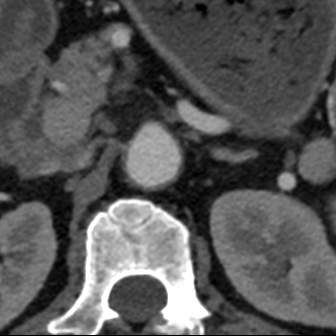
Axial CT angiogram image of the abdomen.
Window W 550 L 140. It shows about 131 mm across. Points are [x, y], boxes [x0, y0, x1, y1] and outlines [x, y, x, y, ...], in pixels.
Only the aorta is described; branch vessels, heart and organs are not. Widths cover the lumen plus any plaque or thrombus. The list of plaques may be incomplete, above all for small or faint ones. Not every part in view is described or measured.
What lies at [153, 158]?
Patent lumen of the abdominal aorta.
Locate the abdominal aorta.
Outline [141, 131, 163, 131, 185, 161, 183, 175, 170, 189, 149, 191, 136, 185, 125, 173, 124, 155].
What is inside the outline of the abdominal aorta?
Patent lumen: [153, 158], about 220 HU. Non-calcified plaque or thrombus: outline [181, 158, 185, 161, 183, 175, 170, 189, 149, 191, 146, 188, 169, 179, 177, 170], on the left posterior side, near 30 HU.
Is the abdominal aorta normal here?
Single lumen, without aneurysm or stenosis.
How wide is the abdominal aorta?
Measuring 24 by 22 mm.